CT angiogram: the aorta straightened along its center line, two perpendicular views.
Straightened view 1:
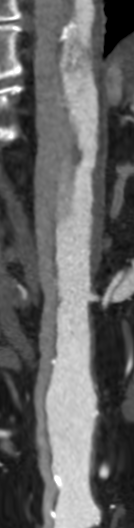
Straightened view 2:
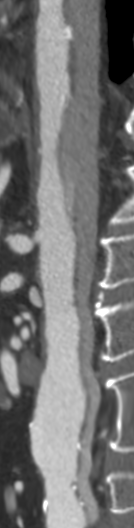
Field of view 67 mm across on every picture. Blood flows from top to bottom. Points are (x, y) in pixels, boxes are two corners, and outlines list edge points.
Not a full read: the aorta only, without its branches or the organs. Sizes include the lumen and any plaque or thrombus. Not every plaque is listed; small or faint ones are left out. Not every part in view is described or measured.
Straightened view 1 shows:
Aorta from the descending thoracic part to the abdominal part (33, 0)-(102, 527): dissection, up to about 32 mm wide on this picture. True lumen: (70, 408). False lumen: (45, 21); (45, 332); (52, 164). Non-calcified plaque or thrombus: outline (71, 143) (74, 143) (81, 153) (81, 158) (75, 166) (70, 164); outline (95, 18) (99, 21) (96, 35) (98, 75) (94, 73) (92, 59) (93, 32) (91, 28); outline (93, 172) (96, 174) (95, 183) (98, 194) (99, 224) (96, 230) (99, 245) (96, 251) (99, 255) (95, 258) (95, 267) (91, 269). Calcified plaque: (53, 514); (65, 30).
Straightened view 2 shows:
Aorta from the descending thoracic part to the abdominal part (26, 0)-(100, 527): dissection, with two lumens, up to about 32 mm wide on this picture. True lumen: (59, 416). False lumen: (80, 156); (89, 349). Non-calcified plaque or thrombus: (42, 343); (77, 281). Calcified plaque: (45, 504); (67, 30).
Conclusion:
Dissection of the descending aorta and abdominal aorta. Calcified plaque.